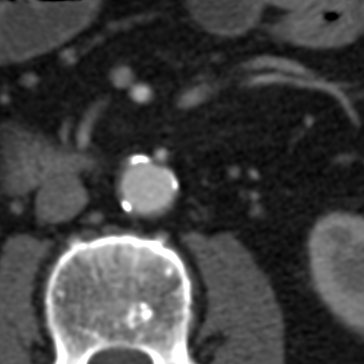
Axial CT angiography image of the abdomen.
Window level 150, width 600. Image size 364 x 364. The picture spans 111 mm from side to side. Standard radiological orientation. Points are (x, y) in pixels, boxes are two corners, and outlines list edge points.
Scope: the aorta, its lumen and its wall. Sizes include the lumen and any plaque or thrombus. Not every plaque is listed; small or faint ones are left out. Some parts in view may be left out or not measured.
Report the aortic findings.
Abdominal aorta outline (136, 155) (144, 155) (178, 182) (178, 191) (160, 209) (127, 212) (122, 207) (122, 180) (128, 163): not aneurysmal, dissected or narrowed, measuring 18 by 17 mm. Contrast-filled lumen: outline (148, 163) (165, 169) (171, 199) (160, 209) (138, 212) (130, 197) (122, 193) (122, 180) (127, 170) (140, 171), about 240 HU. Calcified plaque: (126, 206), on the right posterior side; (137, 159), on the anterior side; (174, 184), along the left wall.